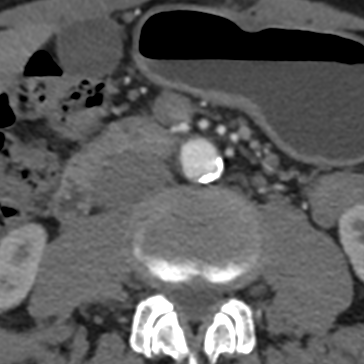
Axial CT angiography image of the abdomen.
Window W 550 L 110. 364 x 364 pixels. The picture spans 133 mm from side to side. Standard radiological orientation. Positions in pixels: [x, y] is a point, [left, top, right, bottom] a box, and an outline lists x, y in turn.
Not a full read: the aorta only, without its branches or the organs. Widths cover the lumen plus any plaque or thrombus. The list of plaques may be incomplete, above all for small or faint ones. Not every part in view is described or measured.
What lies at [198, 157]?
Contrast-filled lumen of the abdominal aorta.
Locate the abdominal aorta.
[182, 142, 223, 183].
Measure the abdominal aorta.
Short axis about 13 mm (oblique cut).
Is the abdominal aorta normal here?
Single lumen, without aneurysm or stenosis.
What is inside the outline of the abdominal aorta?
Contrast-filled lumen: outline [190, 142, 206, 142, 214, 150, 214, 165, 209, 172, 197, 176, 186, 172, 182, 148], about 250 HU. Calcified plaque: [205, 179], along the left posterior wall.